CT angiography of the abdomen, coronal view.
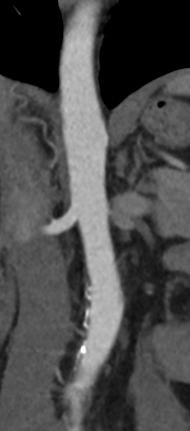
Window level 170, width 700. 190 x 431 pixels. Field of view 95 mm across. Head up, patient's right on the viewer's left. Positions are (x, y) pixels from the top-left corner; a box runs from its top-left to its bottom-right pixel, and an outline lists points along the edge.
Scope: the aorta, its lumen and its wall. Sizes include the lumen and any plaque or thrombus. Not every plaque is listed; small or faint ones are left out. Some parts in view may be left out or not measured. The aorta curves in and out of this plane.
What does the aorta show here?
Aorta from the descending thoracic part to the abdominal part: outline (87, 2) (96, 5) (90, 62) (107, 135) (106, 227) (121, 315) (103, 361) (87, 386) (77, 388) (74, 382) (81, 372) (75, 369) (82, 367) (75, 363) (85, 337) (86, 307) (91, 306) (86, 297) (91, 278) (81, 227) (69, 213) (61, 60) (73, 18)
- finding: not aneurysmal, dissected or narrowed
- size: greatest width here about 21 mm
- calcified plaque: (83, 349)